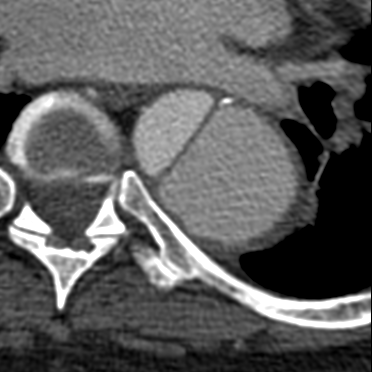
CT angiogram of the chest, axial slice.
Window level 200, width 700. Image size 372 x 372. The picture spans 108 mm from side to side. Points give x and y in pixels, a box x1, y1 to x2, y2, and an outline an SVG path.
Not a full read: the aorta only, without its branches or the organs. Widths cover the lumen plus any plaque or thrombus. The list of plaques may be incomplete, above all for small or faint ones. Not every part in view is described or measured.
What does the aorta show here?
[{"segment": "descending thoracic aorta", "location": "x1=131 y1=84 x2=302 y2=253", "finding": "aneurysm with dissection", "size": "55 x 42 mm", "true lumen": "outline M177 89L203 90L215 103L171 166L154 177L145 173L135 159V124L143 107H150L164 93Z, on the right anterior side", "false lumen": "outline M227 104L251 107L265 119L288 149L291 173L295 174L293 200L279 221L260 235L249 237L244 244L225 245L221 240L189 233L183 220L168 210L158 195L163 176L172 170L216 110Z, about 220 HU", "non-calcified plaque or thrombus": "(x=153, y=182), on the right side; outline M284 136L291 141L302 167V196L288 226L272 242L244 253H216L198 247L192 236L221 241L225 247L244 245L282 219L298 184L289 149L281 139Z, along the left posterior wall", "calcified plaque": "(x=226, y=100), along the anterior wall"}]